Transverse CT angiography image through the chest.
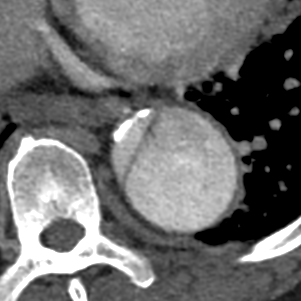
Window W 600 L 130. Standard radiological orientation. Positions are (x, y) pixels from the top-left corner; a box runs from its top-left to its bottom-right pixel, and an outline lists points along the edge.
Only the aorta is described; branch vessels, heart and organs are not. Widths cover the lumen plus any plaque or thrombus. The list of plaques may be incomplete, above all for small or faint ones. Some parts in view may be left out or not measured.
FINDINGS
Descending thoracic aorta outline (145, 106) (184, 108) (214, 120) (224, 132) (244, 168) (244, 181) (235, 211) (221, 225) (191, 234) (166, 232) (147, 220) (130, 203) (114, 171) (110, 136) (129, 115) (138, 113): dissection, with two lumens. True lumen: (126, 152), on the right anterior side. False lumen: (180, 194), about 260 HU. Non-calcified wall material: outline (238, 188) (242, 189) (242, 194) (235, 211) (217, 225) (216, 221) (229, 208), on the left posterior side; (239, 180), on the left side. Wall calcification: (143, 113), on the right anterior side.
Conclusion:
Dissection of the descending thoracic aorta. Calcified plaque.